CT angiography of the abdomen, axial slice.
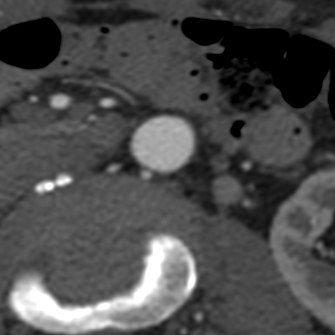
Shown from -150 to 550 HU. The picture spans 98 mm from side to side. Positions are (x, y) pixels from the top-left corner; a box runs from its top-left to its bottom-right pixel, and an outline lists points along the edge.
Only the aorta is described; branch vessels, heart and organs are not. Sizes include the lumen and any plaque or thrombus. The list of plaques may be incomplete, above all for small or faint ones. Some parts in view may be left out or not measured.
Aorta:
Abdominal aorta (134, 119)-(191, 169): no aneurysm, dissection or stenosis, 18 x 15 mm. Lumen: about 310 HU.
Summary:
No aneurysm, dissection or stenosis here.